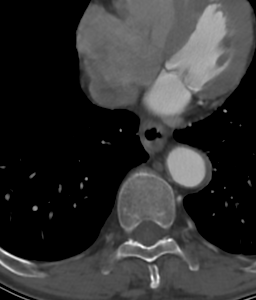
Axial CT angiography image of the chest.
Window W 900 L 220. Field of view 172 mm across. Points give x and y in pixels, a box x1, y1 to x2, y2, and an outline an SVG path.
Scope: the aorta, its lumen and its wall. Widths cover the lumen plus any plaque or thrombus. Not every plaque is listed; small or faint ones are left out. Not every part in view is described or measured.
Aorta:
Descending aorta outline M178 146L187 147L199 153L207 164V176L195 186H184L176 182L167 168L166 159L168 154Z: not aneurysmal, dissected or narrowed, measuring 30 by 25 mm.
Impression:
No aneurysm, dissection or stenosis here.